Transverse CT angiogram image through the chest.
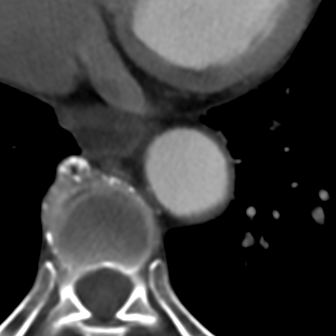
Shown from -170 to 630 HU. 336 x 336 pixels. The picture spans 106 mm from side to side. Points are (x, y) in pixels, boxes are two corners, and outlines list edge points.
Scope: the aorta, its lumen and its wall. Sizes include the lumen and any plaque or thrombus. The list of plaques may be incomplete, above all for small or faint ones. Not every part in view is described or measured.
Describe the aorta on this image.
Descending thoracic aorta (147, 129)-(226, 215): single lumen, without aneurysm or stenosis, measuring 28 by 25 mm. Lumen: about 330 HU.